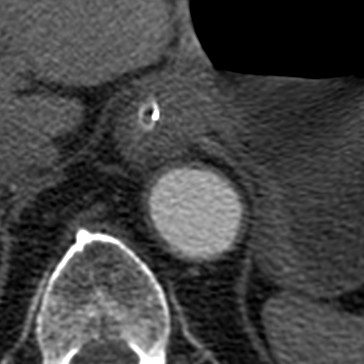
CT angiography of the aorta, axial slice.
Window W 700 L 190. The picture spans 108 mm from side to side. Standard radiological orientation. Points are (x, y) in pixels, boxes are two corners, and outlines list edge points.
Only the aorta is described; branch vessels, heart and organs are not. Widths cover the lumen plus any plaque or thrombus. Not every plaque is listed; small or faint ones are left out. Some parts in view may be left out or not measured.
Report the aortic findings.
Aorta: (143, 160)-(244, 261)
- finding: single lumen, without aneurysm or stenosis
- size: about 30 mm across
- lumen: (195, 212)
- non-calcified wall material: outline (145, 198) (149, 200) (149, 217) (172, 247) (170, 253) (146, 227), on the right posterior side; outline (183, 160) (214, 165) (236, 185) (228, 187) (210, 171) (171, 167), along the anterior wall